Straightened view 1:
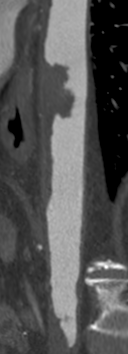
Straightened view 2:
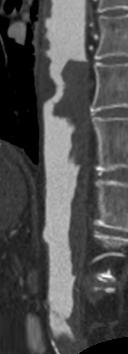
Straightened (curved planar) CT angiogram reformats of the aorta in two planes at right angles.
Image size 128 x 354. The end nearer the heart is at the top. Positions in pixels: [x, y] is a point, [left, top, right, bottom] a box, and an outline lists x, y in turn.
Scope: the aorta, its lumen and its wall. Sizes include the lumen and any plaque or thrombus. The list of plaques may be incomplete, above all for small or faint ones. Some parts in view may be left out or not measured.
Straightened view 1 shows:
Aorta from the descending thoracic part to the abdominal part [40, 0, 87, 353]: non-enhancing wall thickening beside the lumen. Lumen: outline [53, 0, 86, 0, 83, 190, 72, 345, 60, 326, 61, 318, 54, 311, 46, 215, 53, 190, 53, 122, 57, 114, 61, 119, 69, 117, 75, 101, 72, 91, 65, 87, 69, 66, 55, 61, 50, 64, 45, 57], near 610 HU. Wall thickening: [47, 6]; [58, 98]; [59, 344].
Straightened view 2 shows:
Aorta from the descending thoracic part to the abdominal part [40, 0, 87, 353]: non-enhancing thickening of the wall that narrows the lumen. Lumen: [66, 30]. Wall thickening: [48, 88]; [72, 104].
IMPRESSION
Non-enhancing wall thickening of the descending thoracic aorta and abdominal aorta.